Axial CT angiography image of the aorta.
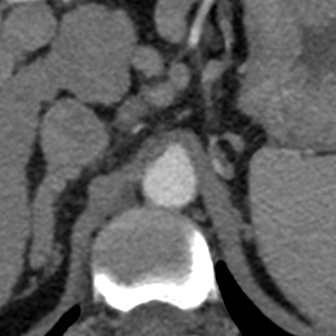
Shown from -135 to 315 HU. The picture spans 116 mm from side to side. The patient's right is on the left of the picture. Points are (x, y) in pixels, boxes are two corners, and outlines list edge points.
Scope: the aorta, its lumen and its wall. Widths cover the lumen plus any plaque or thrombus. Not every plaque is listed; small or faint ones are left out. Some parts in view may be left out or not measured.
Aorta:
Aorta (146, 158)-(193, 206): no aneurysm, dissection or stenosis, about 17 mm across.
Conclusion:
No aneurysm, dissection or stenosis here.